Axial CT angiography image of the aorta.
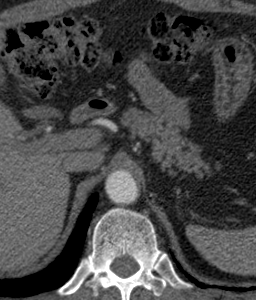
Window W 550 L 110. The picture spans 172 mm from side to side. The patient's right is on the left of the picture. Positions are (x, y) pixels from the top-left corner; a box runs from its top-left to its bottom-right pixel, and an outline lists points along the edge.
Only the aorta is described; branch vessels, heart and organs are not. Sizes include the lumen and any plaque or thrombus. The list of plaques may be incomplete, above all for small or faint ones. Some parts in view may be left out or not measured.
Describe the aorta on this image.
Aorta (107, 171)-(136, 202): single lumen, without aneurysm or stenosis, 22 x 20 mm.